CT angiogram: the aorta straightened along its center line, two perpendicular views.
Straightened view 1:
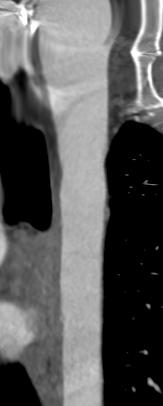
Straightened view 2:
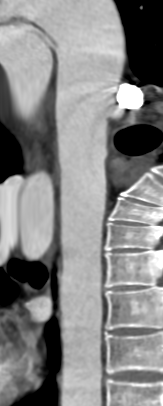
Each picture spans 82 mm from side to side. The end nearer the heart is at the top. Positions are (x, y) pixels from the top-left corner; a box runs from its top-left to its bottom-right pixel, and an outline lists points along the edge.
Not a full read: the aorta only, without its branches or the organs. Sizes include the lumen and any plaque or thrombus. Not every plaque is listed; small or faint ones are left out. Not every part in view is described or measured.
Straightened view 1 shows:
Aorta from the ascending part to the descending thoracic part outline (33, 0) (107, 0) (111, 16) (106, 63) (106, 146) (102, 162) (105, 197) (99, 263) (99, 405) (64, 405) (64, 324) (60, 284) (63, 167) (58, 127) (53, 115) (59, 91) (55, 89) (48, 97) (48, 83) (39, 50) (39, 22) (33, 10) (39, 2) (31, 3): slightly wide in the ascending part (borderline), with no dissection or stenosis, up to about 35 mm wide on this picture.
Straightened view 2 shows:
Aorta from the ascending part to the descending thoracic part outline (43, 0) (111, 0) (123, 38) (124, 58) (113, 103) (118, 108) (117, 114) (123, 112) (118, 117) (107, 116) (105, 129) (106, 191) (99, 252) (100, 405) (62, 405) (65, 347) (61, 305) (62, 170) (55, 108) (59, 61) (46, 30) (21, 16): no dissection or stenosis seen; the true width is hard to judge on this cut, greatest width here about 34 mm.
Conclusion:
Borderline calibre of the ascending aorta.